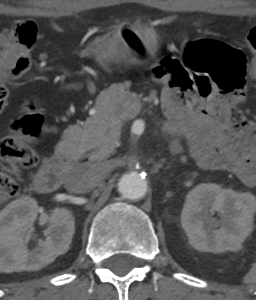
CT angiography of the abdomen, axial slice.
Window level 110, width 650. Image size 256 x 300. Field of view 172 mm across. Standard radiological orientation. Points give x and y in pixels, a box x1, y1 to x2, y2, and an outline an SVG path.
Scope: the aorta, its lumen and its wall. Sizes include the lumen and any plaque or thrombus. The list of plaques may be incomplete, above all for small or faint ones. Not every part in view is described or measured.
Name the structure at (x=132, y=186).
Contrast-filled lumen of the abdominal aorta.
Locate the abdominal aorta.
x1=119 y1=171 x2=146 y2=198.
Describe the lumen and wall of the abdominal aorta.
Contrast-filled lumen: near 240 HU. Calcified plaque: (x=143, y=175), along the left anterior wall.
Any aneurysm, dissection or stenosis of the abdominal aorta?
No aneurysm, dissection or stenosis.
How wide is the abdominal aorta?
20 x 18 mm.